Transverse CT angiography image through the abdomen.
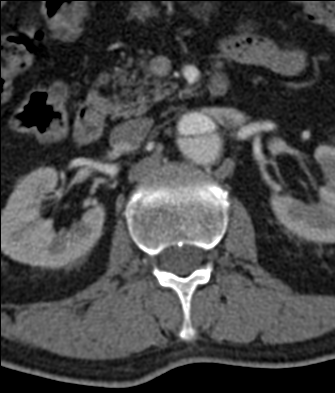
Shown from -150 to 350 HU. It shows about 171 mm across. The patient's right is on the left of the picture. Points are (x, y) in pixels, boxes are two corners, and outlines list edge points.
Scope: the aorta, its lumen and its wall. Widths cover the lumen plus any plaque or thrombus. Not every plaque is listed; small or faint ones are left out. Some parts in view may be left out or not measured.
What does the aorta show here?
[{"segment": "abdominal aorta", "location": "outline (191, 113) (202, 113) (214, 123) (218, 149) (215, 156) (206, 163) (198, 163) (179, 145) (181, 139) (179, 122) (185, 115)", "finding": "dissection", "size": "27 x 20 mm", "true lumen": "outline (191, 113) (206, 115) (214, 123) (214, 128) (209, 133) (206, 131) (198, 134) (181, 134) (179, 122) (185, 115), on the anterior side", "false lumen": "outline (211, 135) (218, 138) (218, 149) (214, 157) (206, 163) (200, 161) (198, 163) (179, 145) (181, 139) (194, 139) (198, 136) (209, 138), along the posterior wall, near 170 HU"}]